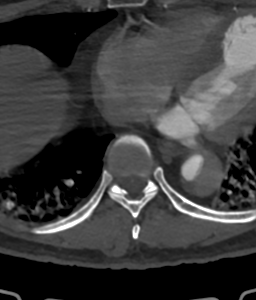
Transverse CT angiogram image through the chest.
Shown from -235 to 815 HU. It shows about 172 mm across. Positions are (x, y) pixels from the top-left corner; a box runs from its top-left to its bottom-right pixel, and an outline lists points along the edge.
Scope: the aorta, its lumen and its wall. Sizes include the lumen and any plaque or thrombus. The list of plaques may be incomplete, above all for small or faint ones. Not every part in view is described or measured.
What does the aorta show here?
Descending aorta (182, 154)-(221, 192): dissected, with a true and a false lumen, 28 x 24 mm. True lumen: (191, 166), along the right anterior wall. False lumen: (208, 178), on the left posterior side, near 140 HU.